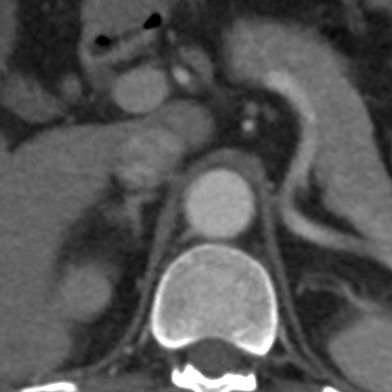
Transverse CT angiography image through the aorta.
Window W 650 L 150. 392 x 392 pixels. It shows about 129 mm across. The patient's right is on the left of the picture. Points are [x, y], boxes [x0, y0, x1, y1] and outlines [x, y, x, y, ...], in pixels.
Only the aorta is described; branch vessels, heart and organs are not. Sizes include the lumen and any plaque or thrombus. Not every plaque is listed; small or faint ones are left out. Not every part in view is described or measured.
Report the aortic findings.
[{"segment": "aorta", "location": "[190, 173, 248, 235]", "finding": "unremarkable", "size": "21 x 19 mm", "lumen": "about 240 HU"}]